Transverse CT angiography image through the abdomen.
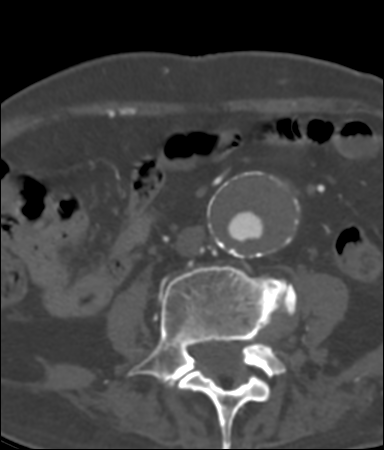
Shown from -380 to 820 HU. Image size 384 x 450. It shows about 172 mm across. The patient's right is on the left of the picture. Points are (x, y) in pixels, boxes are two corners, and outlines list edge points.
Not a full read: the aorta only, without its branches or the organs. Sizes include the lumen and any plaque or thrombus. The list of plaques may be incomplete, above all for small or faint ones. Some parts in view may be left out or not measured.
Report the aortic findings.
Abdominal aorta (207, 171)-(300, 257): aneurysmal, about 40 mm across. Patent lumen: (244, 226), on the right posterior side, about 430 HU. Non-calcified plaque or thrombus: (268, 203).